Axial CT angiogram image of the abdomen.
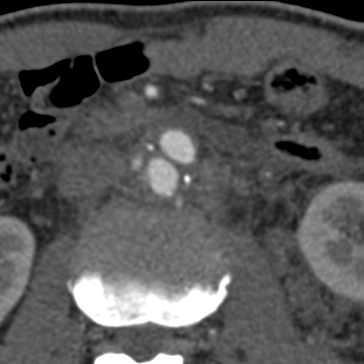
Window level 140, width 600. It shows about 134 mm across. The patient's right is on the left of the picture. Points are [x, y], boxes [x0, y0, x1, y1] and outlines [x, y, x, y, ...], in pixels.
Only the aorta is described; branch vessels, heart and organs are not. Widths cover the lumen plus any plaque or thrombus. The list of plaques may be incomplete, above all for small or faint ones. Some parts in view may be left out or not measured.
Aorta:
Abdominal aorta [132, 129, 197, 201]: dissected, with a true and a false lumen, 27 x 24 mm. True lumen: outline [167, 131, 180, 131, 188, 137, 193, 146, 191, 161, 183, 163, 163, 150, 160, 140], on the left anterior side. False lumen: [162, 174], on the posterior side, about 260 HU. Non-calcified wall material: [144, 156], near 70 HU. Calcified plaque: [187, 178], on the left posterior side.
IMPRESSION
Dissection of the abdominal aorta. Aortic wall calcification.